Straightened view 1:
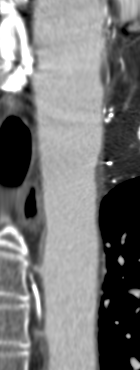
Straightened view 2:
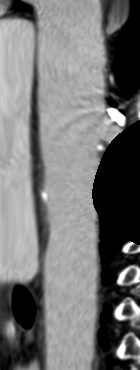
Straightened (curved planar) CT angiogram reformats of the aorta in two planes at right angles.
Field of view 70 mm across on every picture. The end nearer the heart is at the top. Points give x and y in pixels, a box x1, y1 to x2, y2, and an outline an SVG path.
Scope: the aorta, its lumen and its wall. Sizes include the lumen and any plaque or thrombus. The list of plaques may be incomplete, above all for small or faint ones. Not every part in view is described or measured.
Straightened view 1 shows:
Aorta from the ascending part to the descending thoracic part: x1=33 y1=0 x2=106 y2=369
- finding: not aneurysmal, dissected or narrowed
- size: greatest width here about 32 mm
- non-calcified plaque or thrombus: (x=47, y=358); outline M96 165L101 171V177L94 182L93 168Z
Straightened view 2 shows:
Aorta from the ascending part to the descending thoracic part: x1=30 y1=0 x2=111 y2=369
- finding: no aneurysm, dissection or stenosis
- size: greatest width here about 32 mm
- non-calcified plaque or thrombus: (x=46, y=241); (x=92, y=365)
- calcified plaque: (x=44, y=195); (x=99, y=147); (x=107, y=122)
Conclusion:
No aneurysm, dissection or stenosis here. Atherosclerosis, with calcified and non-calcified wall material.